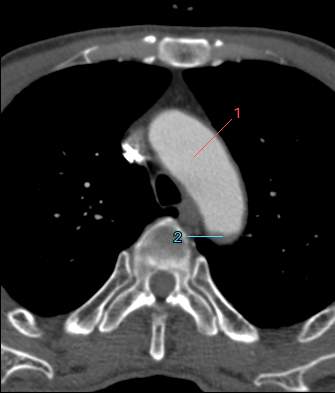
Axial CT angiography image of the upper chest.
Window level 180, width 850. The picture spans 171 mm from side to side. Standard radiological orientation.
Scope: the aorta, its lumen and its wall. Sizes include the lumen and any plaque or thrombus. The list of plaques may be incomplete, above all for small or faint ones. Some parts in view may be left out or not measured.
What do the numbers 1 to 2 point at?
1. Patent lumen of the aortic arch.
2. Non-calcified wall material in the aortic arch.
No aneurysm, dissection or stenosis here. Atherosclerosis, with non-calcified plaque or thrombus.